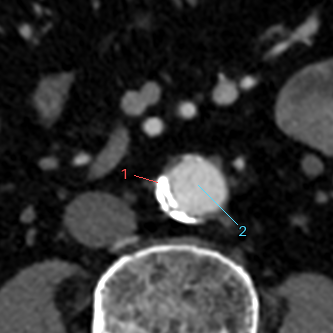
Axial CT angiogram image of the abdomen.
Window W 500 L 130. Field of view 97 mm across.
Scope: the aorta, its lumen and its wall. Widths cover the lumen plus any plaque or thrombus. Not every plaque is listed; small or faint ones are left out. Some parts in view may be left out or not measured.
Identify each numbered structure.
1. Calcified plaque in the abdominal aorta.
2. Patent lumen of the abdominal aorta.
No aneurysm, dissection or stenosis here. Atherosclerosis, with calcified plaque.